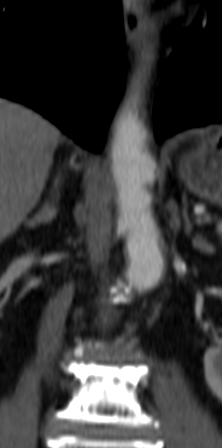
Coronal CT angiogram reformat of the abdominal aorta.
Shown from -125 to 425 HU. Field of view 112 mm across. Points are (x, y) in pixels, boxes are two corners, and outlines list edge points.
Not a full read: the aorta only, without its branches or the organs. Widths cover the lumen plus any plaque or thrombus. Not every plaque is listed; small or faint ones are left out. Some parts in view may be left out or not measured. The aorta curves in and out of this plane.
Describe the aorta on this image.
Aorta from the diaphragm to the abdominal part: outline (127, 108) (136, 113) (145, 132) (144, 151) (155, 164) (152, 180) (144, 187) (150, 197) (149, 214) (162, 259) (158, 279) (129, 259) (129, 236) (117, 222) (121, 219) (121, 203) (113, 170) (113, 149) (118, 122)
- finding: single lumen, without aneurysm or stenosis
- size: only partly in this plane